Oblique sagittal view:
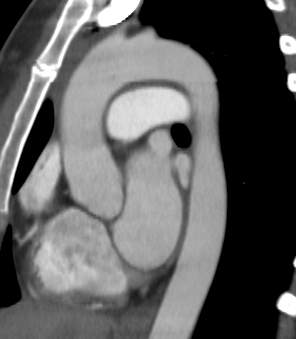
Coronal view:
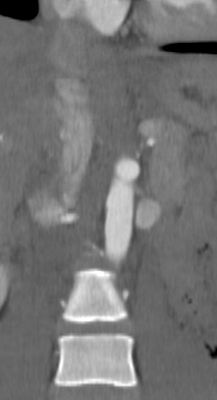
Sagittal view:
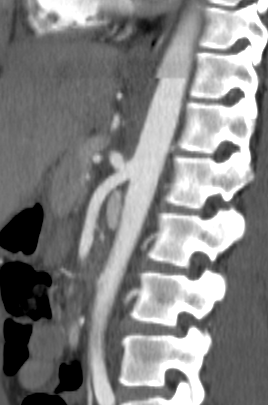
Oblique sagittal, coronal and sagittal CT reformats along the aorta.
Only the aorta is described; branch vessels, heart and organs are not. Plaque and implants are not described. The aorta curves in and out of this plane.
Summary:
Contrast-enhanced, arterial phase. The aortic blood measures about 390 HU. Normal aorta of an adult under 30.